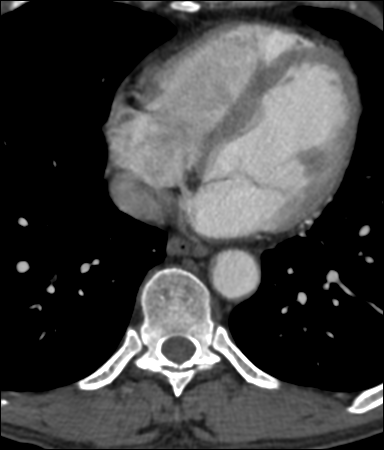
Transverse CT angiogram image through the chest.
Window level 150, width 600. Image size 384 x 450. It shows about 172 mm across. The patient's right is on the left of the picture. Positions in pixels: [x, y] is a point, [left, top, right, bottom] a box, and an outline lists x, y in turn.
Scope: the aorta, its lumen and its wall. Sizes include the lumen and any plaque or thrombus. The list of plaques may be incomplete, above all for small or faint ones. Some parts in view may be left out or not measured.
Findings:
Descending aorta [207, 251, 257, 300]: no aneurysm, dissection or stenosis, diameter about 23 mm. Patent lumen: about 260 HU.
Conclusion:
No aneurysm, dissection or stenosis here.